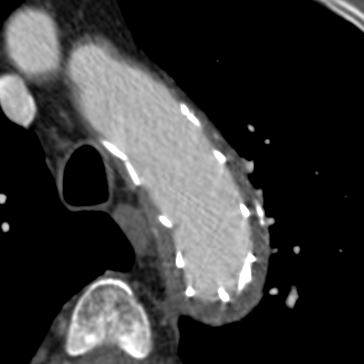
CT angiography of the upper chest, axial slice.
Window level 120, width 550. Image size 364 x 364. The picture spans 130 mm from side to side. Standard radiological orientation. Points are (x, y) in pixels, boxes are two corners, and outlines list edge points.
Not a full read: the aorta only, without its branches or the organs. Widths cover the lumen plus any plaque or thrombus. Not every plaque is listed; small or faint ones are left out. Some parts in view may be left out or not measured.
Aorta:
Aortic arch outline (85, 45) (100, 47) (113, 60) (140, 70) (187, 100) (236, 157) (254, 197) (256, 217) (266, 228) (262, 292) (249, 311) (231, 319) (209, 319) (175, 298) (167, 263) (143, 213) (139, 172) (122, 159) (117, 142) (101, 138) (84, 113) (71, 63): wider than usual, cut lengthwise, about 39 mm wide. Contrast-filled lumen: outline (85, 45) (162, 85) (174, 114) (202, 127) (204, 153) (230, 174) (239, 194) (232, 208) (251, 242) (247, 252) (226, 251) (239, 267) (231, 291) (207, 281) (214, 298) (200, 296) (201, 286) (186, 279) (192, 257) (175, 244) (175, 217) (141, 184) (130, 149) (86, 117) (71, 75), about 230 HU. Non-calcified plaque or thrombus: outline (143, 188) (162, 213) (159, 223) (174, 230) (176, 264) (185, 273) (187, 298) (229, 303) (235, 288) (241, 288) (254, 271) (261, 272) (262, 292) (251, 309) (231, 319) (209, 319) (175, 298) (156, 239) (158, 232) (148, 228) (143, 213); outline (196, 113) (224, 139) (245, 174) (247, 187) (254, 197) (256, 217) (266, 228) (264, 269) (257, 266) (252, 251) (250, 226) (244, 216) (248, 207) (239, 198) (239, 189) (225, 166) (222, 151) (212, 146) (203, 134) (203, 127) (194, 123). A ring of very dense spots lines the wall, from a stent or heavy calcification.
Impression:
Mild dilatation of the aortic arch. Non-calcified plaque or thrombus.